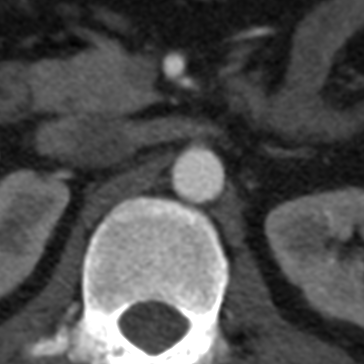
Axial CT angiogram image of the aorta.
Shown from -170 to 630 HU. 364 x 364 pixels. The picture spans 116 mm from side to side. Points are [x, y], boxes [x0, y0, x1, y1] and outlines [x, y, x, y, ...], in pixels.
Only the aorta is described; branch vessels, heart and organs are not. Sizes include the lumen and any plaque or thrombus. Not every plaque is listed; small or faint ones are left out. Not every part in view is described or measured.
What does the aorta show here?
Aorta: [174, 149, 221, 201]
- finding: no aneurysm, dissection or stenosis
- size: 17 x 15 mm